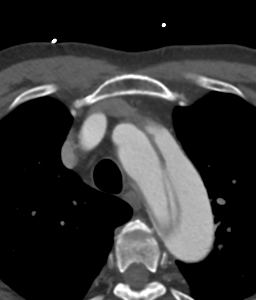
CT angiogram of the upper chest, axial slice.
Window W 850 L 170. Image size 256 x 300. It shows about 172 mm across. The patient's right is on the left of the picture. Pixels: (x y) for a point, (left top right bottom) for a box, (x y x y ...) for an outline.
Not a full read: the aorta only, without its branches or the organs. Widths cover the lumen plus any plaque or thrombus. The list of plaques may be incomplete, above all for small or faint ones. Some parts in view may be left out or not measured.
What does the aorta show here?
Aortic arch outline (121 124 131 124 139 130 147 127 165 129 198 175 212 217 211 243 201 258 194 261 178 258 169 250 157 232 152 209 138 183 124 168 119 157 119 146 113 135 115 128): dissection, seen along its length, about 38 mm in width. True lumen: (139 158). False lumen: outline (147 127 163 128 169 133 205 190 212 217 212 239 206 253 197 260 178 258 165 243 179 227 181 210 175 194 175 216 171 209 171 196 162 173 166 160), about 340 HU.